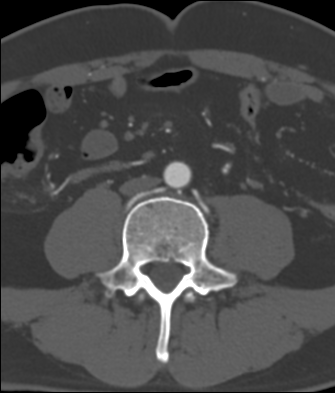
Axial CT angiography image of the abdomen.
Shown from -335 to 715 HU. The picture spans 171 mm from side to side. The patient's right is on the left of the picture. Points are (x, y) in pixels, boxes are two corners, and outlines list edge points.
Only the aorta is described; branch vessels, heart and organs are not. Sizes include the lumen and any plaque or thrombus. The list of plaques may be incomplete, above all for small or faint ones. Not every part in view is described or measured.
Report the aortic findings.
[{"segment": "abdominal aorta", "location": "outline (173, 159) (184, 159) (193, 168) (192, 181) (183, 188) (173, 188) (164, 179) (165, 165)", "finding": "not aneurysmal, dissected or narrowed", "size": "about 16 mm across", "contrast-filled lumen": "outline (172, 162) (182, 162) (190, 172) (188, 182) (178, 188) (169, 185) (164, 177) (165, 169)"}]